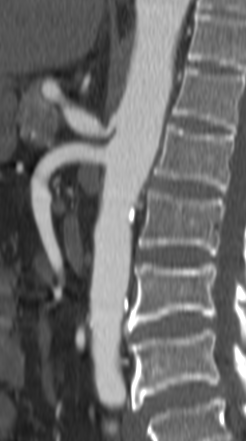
Sagittal CT angiography reformat of the abdominal aorta.
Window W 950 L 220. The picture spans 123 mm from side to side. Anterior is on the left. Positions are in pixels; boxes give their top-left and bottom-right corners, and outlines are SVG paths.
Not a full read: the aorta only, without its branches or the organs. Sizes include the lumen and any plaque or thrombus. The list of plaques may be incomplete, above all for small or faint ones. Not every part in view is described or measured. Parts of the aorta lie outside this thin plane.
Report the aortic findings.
Aorta from the descending thoracic part to the abdominal part outline M136 0L189 1L173 47L158 146L134 205L126 313L119 323L125 395L110 406L98 399L92 383V238L102 210L104 150L116 131L112 115L126 90L135 48Z: no aneurysm, dissection or stenosis, only partly in this plane. Calcified plaque: (x=125, y=305); (x=131, y=215).